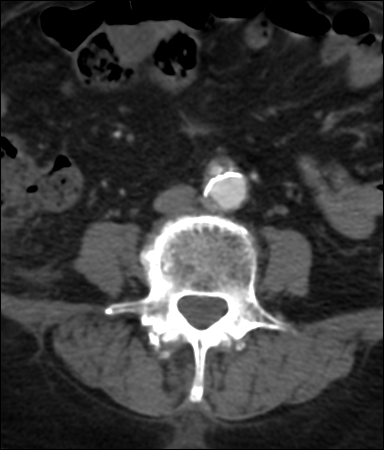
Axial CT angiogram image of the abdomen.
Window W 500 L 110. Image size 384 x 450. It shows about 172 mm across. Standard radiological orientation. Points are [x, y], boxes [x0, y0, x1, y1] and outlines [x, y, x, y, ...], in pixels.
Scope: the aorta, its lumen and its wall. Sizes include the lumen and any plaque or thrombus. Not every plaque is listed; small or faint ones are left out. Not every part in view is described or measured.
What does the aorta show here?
Abdominal aorta: [204, 159, 245, 210]
- finding: dissection
- size: measuring 24 by 19 mm
- true lumen: outline [242, 178, 245, 179, 245, 197, 236, 207, 222, 209, 213, 200, 211, 192, 220, 191, 219, 183, 222, 180], along the left posterior wall
- false lumen: [214, 170], on the right anterior side, about 190 HU
- non-calcified plaque or thrombus: outline [216, 159, 227, 159, 231, 165, 223, 168, 214, 164], on the anterior side, about 50 HU
- wall calcification: [228, 174], along the anterior wall